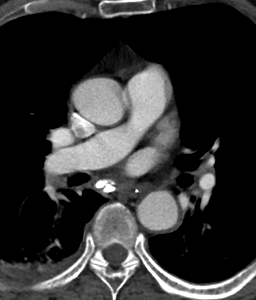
Transverse CT angiogram image through the chest.
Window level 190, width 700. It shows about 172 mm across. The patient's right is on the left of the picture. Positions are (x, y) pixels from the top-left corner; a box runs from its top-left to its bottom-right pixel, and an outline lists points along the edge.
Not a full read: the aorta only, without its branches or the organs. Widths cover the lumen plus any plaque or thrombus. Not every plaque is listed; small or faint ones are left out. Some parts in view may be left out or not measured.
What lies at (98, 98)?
Lumen of the proximal ascending aorta.
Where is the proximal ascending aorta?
(74, 79)-(119, 124).
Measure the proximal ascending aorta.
About 32 mm across.
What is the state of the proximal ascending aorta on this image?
Single lumen, without aneurysm or stenosis.
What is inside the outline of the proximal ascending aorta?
Lumen: about 310 HU.
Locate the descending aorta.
(136, 189)-(181, 233).
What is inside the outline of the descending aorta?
Lumen: outline (152, 192) (161, 192) (162, 194) (166, 192) (174, 201) (176, 206) (176, 219) (175, 223) (171, 226) (160, 229) (150, 229) (140, 221) (138, 214) (139, 205). Non-calcified wall material: outline (152, 189) (163, 190) (149, 193) (141, 201) (137, 209) (136, 205) (139, 198) (145, 192), on the right anterior side; outline (174, 196) (181, 207) (181, 217) (178, 224) (172, 230) (165, 233) (152, 232) (152, 230) (169, 228) (176, 223) (177, 206) (173, 199), along the left posterior wall.
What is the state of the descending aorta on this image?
Wider than usual; no dissection or stenosis.
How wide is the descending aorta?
Measuring 32 by 30 mm.